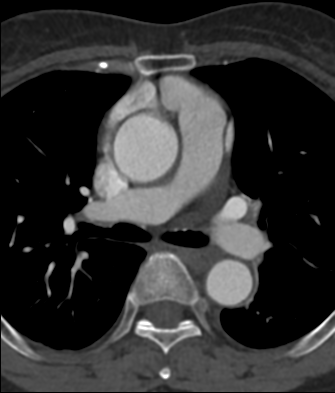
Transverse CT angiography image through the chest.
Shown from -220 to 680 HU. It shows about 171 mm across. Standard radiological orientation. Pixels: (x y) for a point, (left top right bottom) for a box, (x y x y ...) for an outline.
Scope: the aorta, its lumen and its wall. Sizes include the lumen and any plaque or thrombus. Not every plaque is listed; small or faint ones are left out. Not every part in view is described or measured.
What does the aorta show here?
Ascending aorta: (114 113 177 181)
- finding: no aneurysm, dissection or stenosis
- size: diameter about 34 mm
Descending thoracic aorta: (207 261 251 304)
- finding: not aneurysmal, dissected or narrowed
- size: 24 x 22 mm
- contrast-filled lumen: near 380 HU